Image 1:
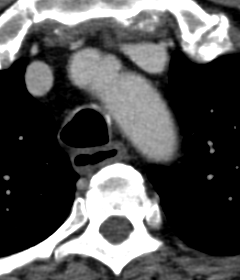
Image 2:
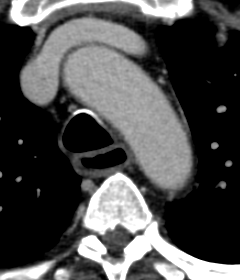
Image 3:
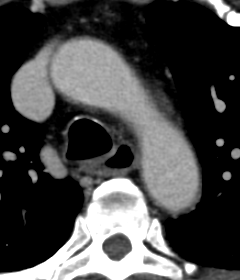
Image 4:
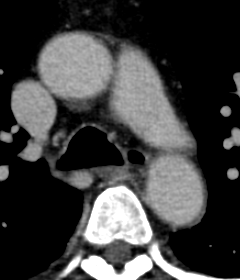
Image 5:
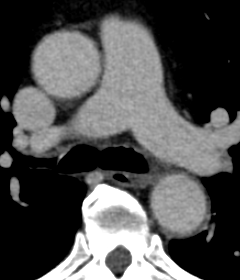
Axial CT series of the aorta from top to bottom.
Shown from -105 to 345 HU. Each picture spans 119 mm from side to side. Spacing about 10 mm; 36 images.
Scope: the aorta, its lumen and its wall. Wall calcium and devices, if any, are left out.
Images 1-5 pass through the ascending aorta, aortic arch and descending thoracic aorta.
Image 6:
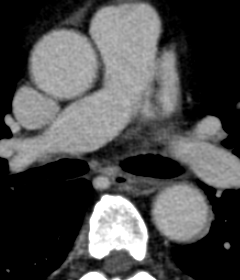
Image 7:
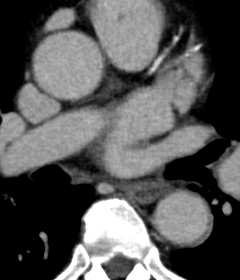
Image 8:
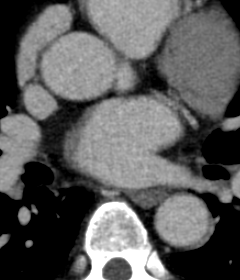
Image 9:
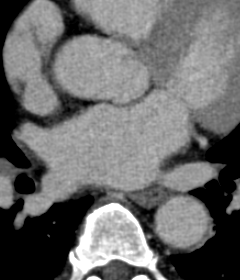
Images 6 to 9: ascending aorta and descending thoracic aorta.
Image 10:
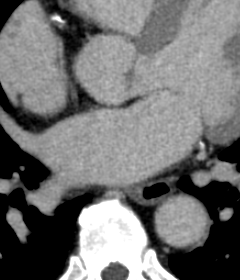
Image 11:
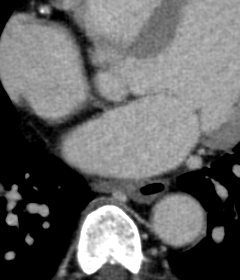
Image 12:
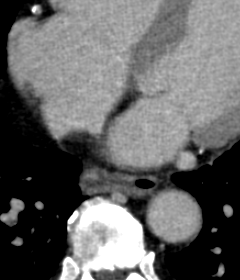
Images 10-12 pass through the proximal ascending aorta and descending thoracic aorta.
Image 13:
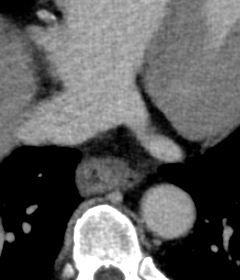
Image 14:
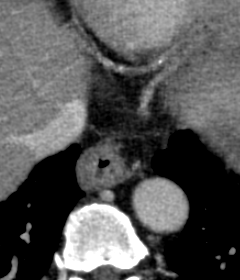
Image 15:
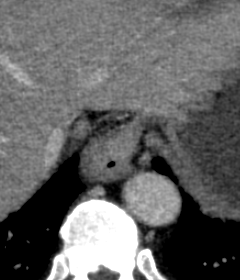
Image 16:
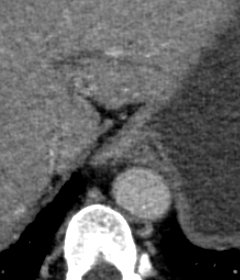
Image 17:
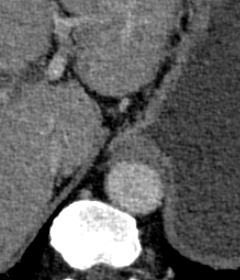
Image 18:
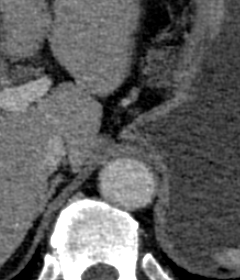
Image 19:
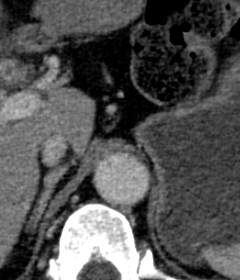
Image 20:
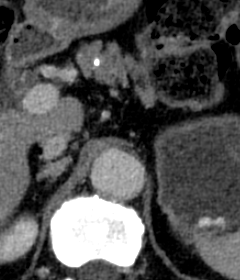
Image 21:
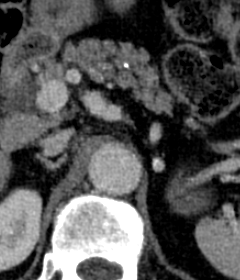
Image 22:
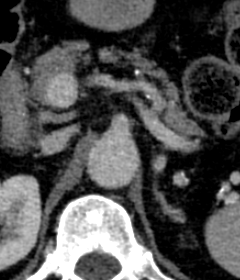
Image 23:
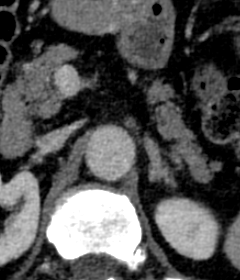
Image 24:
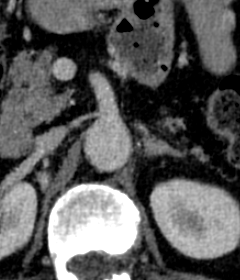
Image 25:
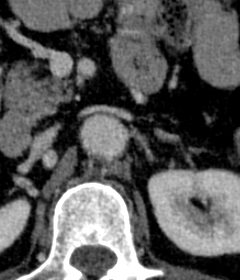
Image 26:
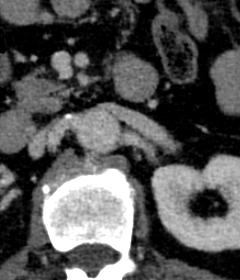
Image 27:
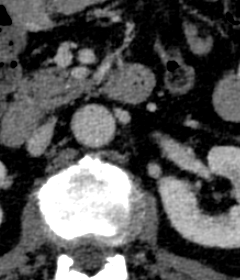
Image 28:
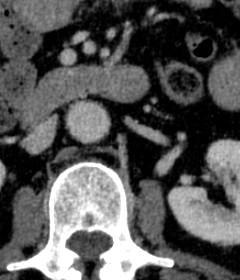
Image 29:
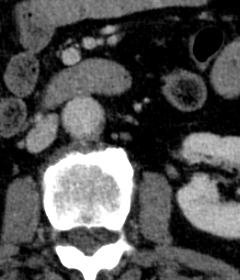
Images 26 to 29: abdominal aorta.
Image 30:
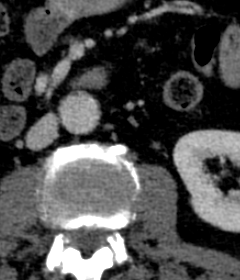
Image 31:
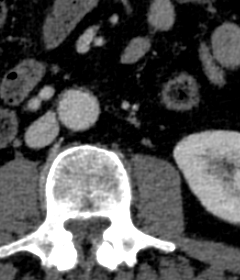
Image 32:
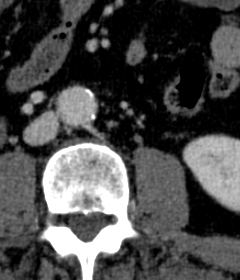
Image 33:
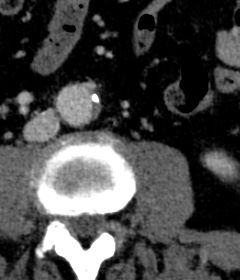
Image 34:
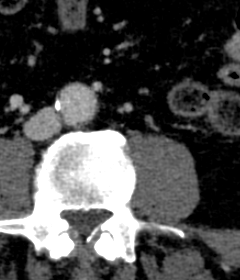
Images 30-34 pass through the abdominal aorta.
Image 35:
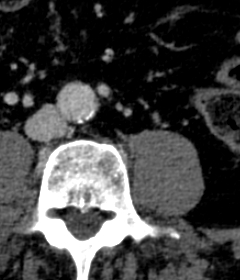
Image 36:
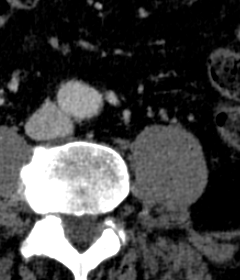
Images 35 to 36: aortic bifurcation.
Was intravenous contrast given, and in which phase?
Contrast-enhanced, venous phase. Attenuation in the aorta is near 180 HU.
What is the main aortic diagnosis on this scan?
No significant aortic disease.